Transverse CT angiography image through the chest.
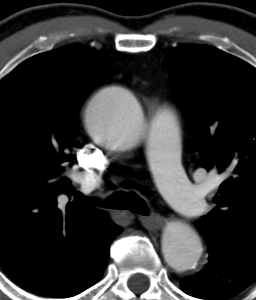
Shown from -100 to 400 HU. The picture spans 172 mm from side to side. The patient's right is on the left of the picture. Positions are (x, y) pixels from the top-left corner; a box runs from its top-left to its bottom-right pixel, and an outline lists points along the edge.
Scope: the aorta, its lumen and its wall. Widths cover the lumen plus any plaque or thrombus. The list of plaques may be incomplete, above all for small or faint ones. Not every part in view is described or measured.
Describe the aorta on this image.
Ascending aorta outline (110, 87) (120, 87) (127, 90) (139, 104) (145, 122) (138, 142) (123, 150) (111, 150) (97, 144) (87, 130) (85, 121) (86, 110) (90, 101) (101, 90): mild dilatation, about 41 mm across.
Descending aorta outline (172, 221) (186, 224) (204, 246) (204, 262) (198, 270) (192, 273) (177, 274) (173, 272) (164, 257) (162, 250) (163, 233) (166, 225): single lumen, without aneurysm or stenosis, short axis about 27 mm (oblique cut). Non-calcified plaque or thrombus: outline (171, 268) (176, 271) (188, 269) (195, 271) (189, 274) (177, 274) (173, 272), on the posterior side; outline (203, 250) (204, 262) (198, 270) (196, 264), on the left posterior side.